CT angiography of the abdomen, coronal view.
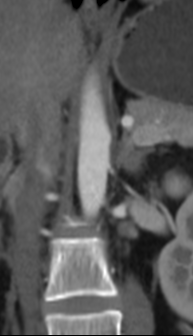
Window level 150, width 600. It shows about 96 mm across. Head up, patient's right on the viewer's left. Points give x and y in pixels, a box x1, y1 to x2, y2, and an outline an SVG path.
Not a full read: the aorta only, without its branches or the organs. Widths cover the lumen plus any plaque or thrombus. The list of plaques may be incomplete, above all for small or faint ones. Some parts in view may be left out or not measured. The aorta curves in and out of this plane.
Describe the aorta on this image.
Abdominal aorta x1=79 y1=87 x2=110 y2=216: normal, greatest width here about 14 mm.